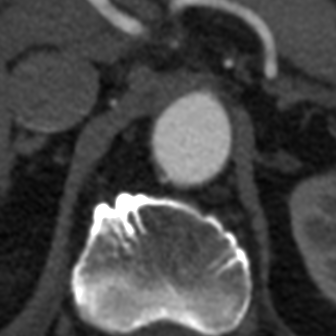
CT angiogram of the aorta, axial slice.
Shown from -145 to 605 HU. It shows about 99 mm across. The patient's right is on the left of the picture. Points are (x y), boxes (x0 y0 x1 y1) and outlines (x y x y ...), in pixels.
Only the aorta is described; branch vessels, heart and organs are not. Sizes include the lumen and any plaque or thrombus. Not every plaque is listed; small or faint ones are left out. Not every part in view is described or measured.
FINDINGS
Aorta outline (193 94 204 94 220 103 229 122 229 153 210 177 194 184 178 184 157 161 152 135 157 119 178 98): not aneurysmal, dissected or narrowed, diameter about 25 mm.
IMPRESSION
No aneurysm, dissection or stenosis here.